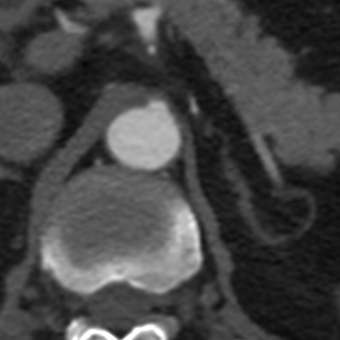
CT angiography of the abdomen, axial slice.
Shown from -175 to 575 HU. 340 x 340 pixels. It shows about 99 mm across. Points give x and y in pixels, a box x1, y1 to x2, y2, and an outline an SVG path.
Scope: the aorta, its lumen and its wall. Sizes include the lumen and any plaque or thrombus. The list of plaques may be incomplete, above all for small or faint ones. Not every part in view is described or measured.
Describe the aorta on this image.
Abdominal aorta x1=108 y1=102 x2=178 y2=170: not aneurysmal, dissected or narrowed, about 20 mm across.